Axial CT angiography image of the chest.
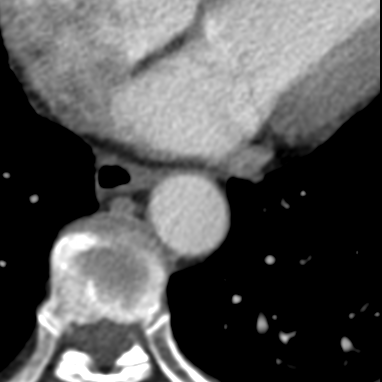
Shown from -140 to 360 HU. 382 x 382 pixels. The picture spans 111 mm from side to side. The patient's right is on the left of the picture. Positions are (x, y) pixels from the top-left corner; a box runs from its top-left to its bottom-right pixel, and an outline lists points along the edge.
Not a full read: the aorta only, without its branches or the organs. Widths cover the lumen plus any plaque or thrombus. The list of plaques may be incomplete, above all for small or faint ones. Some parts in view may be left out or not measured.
Findings:
Descending thoracic aorta (152, 177)-(222, 252): normal, 23 x 20 mm.
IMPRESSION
Normal aorta here.